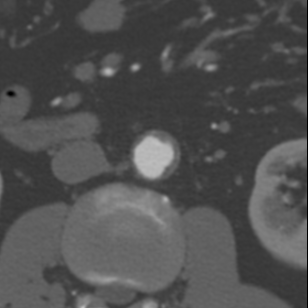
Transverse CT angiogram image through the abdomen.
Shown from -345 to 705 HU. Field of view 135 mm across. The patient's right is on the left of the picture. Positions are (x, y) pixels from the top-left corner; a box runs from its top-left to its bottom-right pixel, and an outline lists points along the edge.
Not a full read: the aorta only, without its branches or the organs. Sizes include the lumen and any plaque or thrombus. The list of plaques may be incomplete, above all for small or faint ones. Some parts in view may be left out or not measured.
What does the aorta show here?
[{"segment": "abdominal aorta", "location": "outline (149, 127) (161, 127) (180, 144) (180, 164) (169, 178) (145, 180) (130, 164) (130, 147)", "finding": "not aneurysmal, dissected or narrowed", "size": "24 x 23 mm", "contrast-filled lumen": "outline (146, 136) (154, 136) (152, 141) (156, 145) (169, 142) (172, 148) (171, 161) (160, 175) (154, 178) (145, 177) (133, 160) (135, 147), near 400 HU", "non-calcified plaque or thrombus": "(160, 134), on the anterior side; (169, 171), along the left posterior wall"}]